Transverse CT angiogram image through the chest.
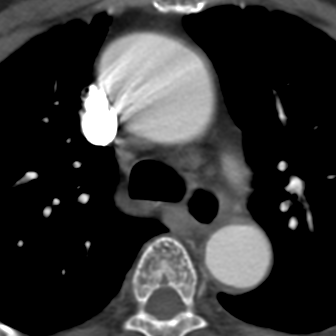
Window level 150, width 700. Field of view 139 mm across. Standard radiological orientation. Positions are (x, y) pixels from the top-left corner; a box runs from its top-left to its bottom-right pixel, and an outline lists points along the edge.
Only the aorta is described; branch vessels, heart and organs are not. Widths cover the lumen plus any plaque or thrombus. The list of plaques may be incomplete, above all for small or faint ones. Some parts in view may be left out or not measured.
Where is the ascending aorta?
(97, 33)-(213, 142).
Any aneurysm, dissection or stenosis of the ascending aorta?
Mildly dilated; no dissection or stenosis.
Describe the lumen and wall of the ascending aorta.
Patent lumen: about 320 HU.
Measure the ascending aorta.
About 42 mm wide, cut at a slant.
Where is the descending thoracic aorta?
(203, 224)-(270, 290).
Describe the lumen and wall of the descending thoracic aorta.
Patent lumen: about 310 HU.
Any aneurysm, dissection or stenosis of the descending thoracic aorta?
Not aneurysmal, dissected or narrowed.
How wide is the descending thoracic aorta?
Measuring 28 by 28 mm.